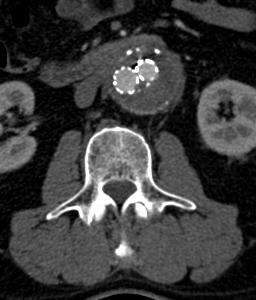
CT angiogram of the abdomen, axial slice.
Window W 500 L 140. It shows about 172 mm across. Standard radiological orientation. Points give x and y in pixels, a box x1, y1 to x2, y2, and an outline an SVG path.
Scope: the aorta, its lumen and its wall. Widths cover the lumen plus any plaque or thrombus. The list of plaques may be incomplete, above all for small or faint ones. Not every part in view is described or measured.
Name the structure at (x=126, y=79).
Lumen of the abdominal aorta.
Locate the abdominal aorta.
Outline M128 50H133L137 53L158 50L175 66V83L172 90L162 106L154 113H137L131 111L125 108L114 96L111 80L119 70V60Z.
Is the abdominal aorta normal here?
Aneurysmal dilatation.
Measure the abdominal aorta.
About 43 mm across.
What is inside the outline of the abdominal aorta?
Lumen: outline M125 68L129 72L136 74L134 78L136 84L133 87L127 86L124 91L119 86L120 83L116 75Z, on the right side; outline M145 62L154 65V70L157 74L156 78L151 80L145 79L140 73L139 67Z, on the left anterior side. Non-calcified wall material: outline M112 82L119 92L115 97L111 87Z, on the right side; outline M146 52L161 53L175 66V83L168 98L160 100L161 105L152 110L130 105L121 95L132 93L134 89L139 92L142 89L136 85L140 81L147 86L159 75L151 58H140L134 68L119 65L132 53Z. Wall calcification: (x=129, y=52), on the right anterior side; (x=157, y=51), along the anterior wall. Bright stent struts ring the lumen.